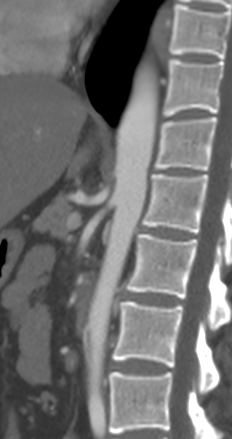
CT angiography of the abdomen, sagittal view.
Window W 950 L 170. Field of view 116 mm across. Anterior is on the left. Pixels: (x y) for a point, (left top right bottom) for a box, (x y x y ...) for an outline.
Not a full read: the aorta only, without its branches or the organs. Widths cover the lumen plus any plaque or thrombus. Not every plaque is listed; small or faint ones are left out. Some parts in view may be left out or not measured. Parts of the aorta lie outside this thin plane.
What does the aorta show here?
[{"segment": "aorta from the diaphragm to the abdominal part", "location": "outline (141 71 152 73 156 93 155 125 145 168 141 208 131 229 114 281 106 310 101 351 93 352 89 324 108 257 112 227 115 222 117 206 111 200 118 180 119 133 123 116 133 96 135 81)", "finding": "normal", "size": "up to about 16 mm wide on this picture"}]